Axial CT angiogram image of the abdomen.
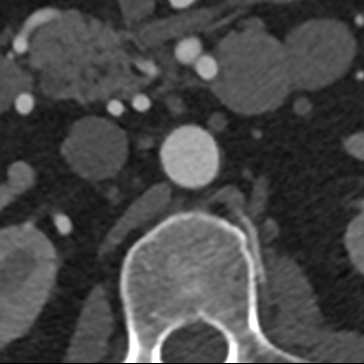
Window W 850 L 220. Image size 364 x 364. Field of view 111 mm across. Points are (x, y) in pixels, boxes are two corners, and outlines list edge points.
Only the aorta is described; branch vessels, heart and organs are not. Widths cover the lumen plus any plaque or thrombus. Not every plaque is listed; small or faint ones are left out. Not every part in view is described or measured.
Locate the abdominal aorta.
(161, 126)-(218, 187).
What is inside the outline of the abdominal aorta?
Contrast-filled lumen: near 350 HU.
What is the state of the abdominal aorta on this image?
Not aneurysmal, dissected or narrowed.
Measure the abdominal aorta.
Diameter about 18 mm.